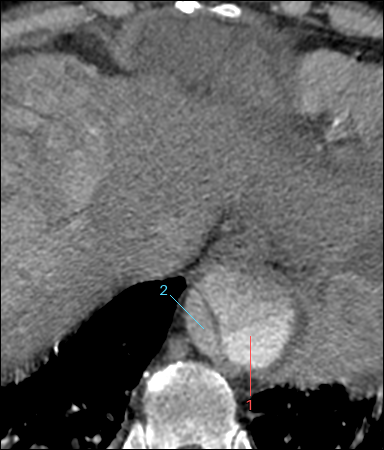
Transverse CT angiography image through the chest.
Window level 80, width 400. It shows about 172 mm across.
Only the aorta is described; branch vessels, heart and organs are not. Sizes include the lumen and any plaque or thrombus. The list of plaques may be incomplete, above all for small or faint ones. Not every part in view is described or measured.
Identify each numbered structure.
1. False lumen of the descending aorta.
2. True lumen of the descending aorta.
Aneurysm with dissection of the descending aorta.